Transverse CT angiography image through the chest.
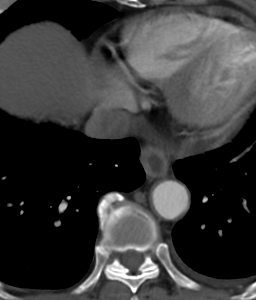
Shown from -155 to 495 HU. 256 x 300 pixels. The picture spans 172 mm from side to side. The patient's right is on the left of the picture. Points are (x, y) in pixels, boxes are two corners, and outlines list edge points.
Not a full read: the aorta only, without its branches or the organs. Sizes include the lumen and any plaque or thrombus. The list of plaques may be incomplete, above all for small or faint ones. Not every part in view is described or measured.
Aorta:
Descending thoracic aorta outline (167, 181) (176, 182) (181, 185) (187, 195) (185, 208) (173, 218) (166, 218) (161, 215) (153, 202) (155, 188): not aneurysmal, dissected or narrowed, 25 x 23 mm.
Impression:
No aneurysm, dissection or stenosis here.